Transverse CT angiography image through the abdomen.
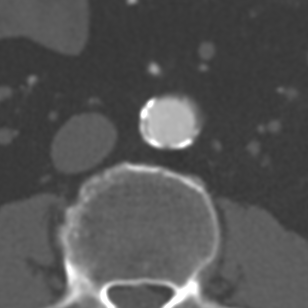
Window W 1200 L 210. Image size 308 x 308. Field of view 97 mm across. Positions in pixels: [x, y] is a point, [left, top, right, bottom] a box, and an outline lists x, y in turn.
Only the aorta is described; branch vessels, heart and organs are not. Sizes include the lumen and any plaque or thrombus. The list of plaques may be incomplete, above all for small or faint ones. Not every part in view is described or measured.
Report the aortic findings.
Abdominal aorta: [139, 96, 199, 148]
- finding: no aneurysm, dissection or stenosis
- size: 20 x 17 mm
- lumen: outline [162, 96, 186, 98, 193, 105, 199, 128, 194, 138, 185, 136, 163, 146, 153, 126, 143, 125, 144, 120, 153, 116, 158, 105, 156, 99]
- wall calcification: [144, 113], on the right anterior side; [154, 142], along the right posterior wall; [182, 144], on the left posterior side